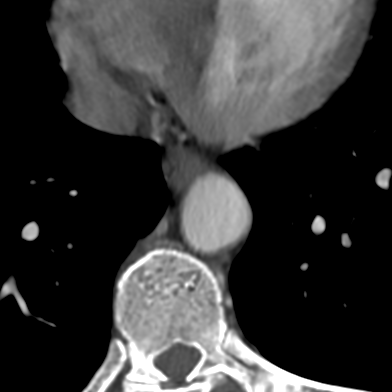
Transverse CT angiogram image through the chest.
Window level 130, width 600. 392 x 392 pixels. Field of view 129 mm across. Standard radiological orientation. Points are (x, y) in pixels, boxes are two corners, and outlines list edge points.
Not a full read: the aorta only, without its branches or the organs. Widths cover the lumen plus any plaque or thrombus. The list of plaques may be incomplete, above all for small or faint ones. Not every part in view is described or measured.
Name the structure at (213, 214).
Patent lumen of the descending aorta.
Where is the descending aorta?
(184, 178)-(246, 248).
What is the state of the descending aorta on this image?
Single lumen, without aneurysm or stenosis.
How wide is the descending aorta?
24 x 20 mm.
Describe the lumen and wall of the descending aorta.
Patent lumen: near 240 HU.